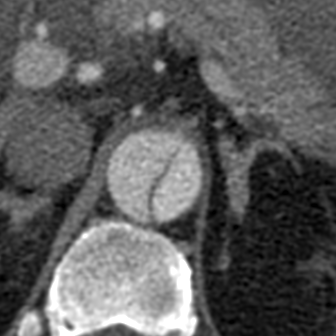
CT angiogram of the aorta, axial slice.
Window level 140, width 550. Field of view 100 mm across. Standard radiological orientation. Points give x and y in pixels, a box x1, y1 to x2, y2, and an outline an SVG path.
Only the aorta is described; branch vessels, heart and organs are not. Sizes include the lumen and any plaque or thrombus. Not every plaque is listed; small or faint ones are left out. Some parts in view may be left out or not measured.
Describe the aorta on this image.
Aorta: x1=107 y1=131 x2=201 y2=219
- finding: dissection, with two lumens
- size: diameter about 28 mm
- true lumen: outline M187 142L196 151L201 185L185 210L169 219H157L151 213L154 190L168 172L169 159Z, along the left wall
- false lumen: outline M141 131L178 133L184 143L167 158L149 185L147 218L135 219L116 205L107 167L116 149Z, along the right anterior wall, about 220 HU